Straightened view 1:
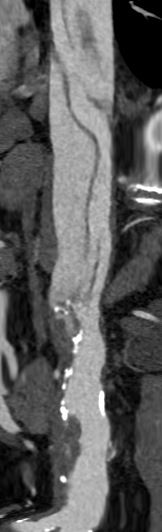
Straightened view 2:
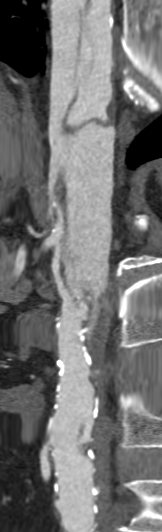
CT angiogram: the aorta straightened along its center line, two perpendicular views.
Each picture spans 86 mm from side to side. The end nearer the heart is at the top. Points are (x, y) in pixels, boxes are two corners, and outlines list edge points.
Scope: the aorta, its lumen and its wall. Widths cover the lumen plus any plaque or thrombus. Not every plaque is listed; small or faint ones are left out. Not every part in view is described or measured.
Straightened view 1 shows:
Aorta from the descending thoracic part to the abdominal part (26, 0)-(114, 531): dissection, greatest width here about 33 mm. True lumen: (86, 482). False lumen: (73, 161); (102, 70). Non-calcified plaque or thrombus: (61, 493); (62, 336); (65, 458). Calcified plaque: (63, 410); (63, 479); (70, 372); (75, 351); (77, 339); (101, 396).
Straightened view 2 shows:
Aorta from the descending thoracic part to the abdominal part (46, 0)-(117, 531): dissection, with two lumens, up to about 34 mm wide on this picture. True lumen: (70, 464); (95, 57). False lumen: (89, 178), about 280 HU. Non-calcified plaque or thrombus: (97, 334); (102, 429). Calcified plaque: (59, 363); (88, 359); (95, 411).
Summary:
Dissection of the descending aorta and abdominal aorta. Aortic wall calcification.